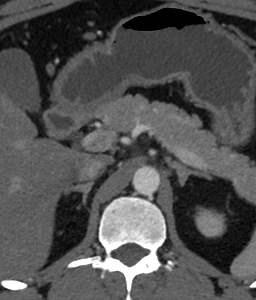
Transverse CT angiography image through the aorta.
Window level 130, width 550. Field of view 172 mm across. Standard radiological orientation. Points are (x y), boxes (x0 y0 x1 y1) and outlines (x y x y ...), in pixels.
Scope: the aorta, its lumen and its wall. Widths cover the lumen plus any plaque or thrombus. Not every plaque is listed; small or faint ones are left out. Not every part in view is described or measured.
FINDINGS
Aorta (134 168 158 194): unremarkable, about 17 mm across.
Conclusion:
Normal aorta here.